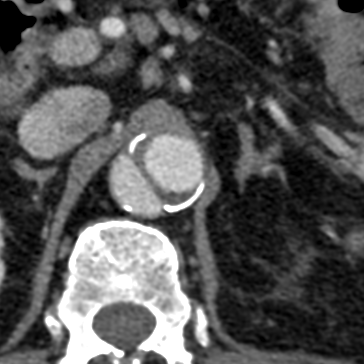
CT angiogram of the aorta, axial slice.
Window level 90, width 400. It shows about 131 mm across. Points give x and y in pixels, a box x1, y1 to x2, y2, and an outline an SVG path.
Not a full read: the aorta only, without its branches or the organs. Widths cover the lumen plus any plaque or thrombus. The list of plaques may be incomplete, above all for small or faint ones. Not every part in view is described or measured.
Findings:
Aorta x1=111 y1=132 x2=203 y2=213: dissection, 34 x 29 mm. True lumen: (x=130, y=185), on the right posterior side. False lumen: (x=173, y=165), along the left anterior wall, near 190 HU. Wall calcification: (x=128, y=208), on the right posterior side; (x=140, y=137), on the right anterior side; (x=169, y=208), on the left posterior side.
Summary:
Dissection of the aorta. Aortic wall calcification.